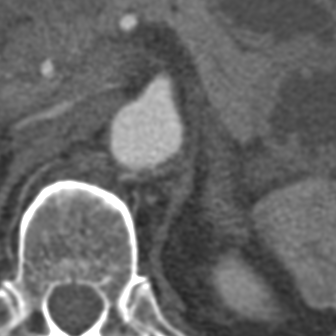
CT angiography of the aorta, axial slice.
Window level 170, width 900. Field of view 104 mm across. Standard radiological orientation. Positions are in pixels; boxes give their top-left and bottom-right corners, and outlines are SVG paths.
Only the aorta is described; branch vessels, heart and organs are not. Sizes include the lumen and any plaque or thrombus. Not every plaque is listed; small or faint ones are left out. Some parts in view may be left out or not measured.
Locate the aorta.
x1=107 y1=99 x2=181 y2=173.
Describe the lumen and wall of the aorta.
Contrast-filled lumen: near 340 HU. Non-calcified wall material: (x=164, y=164), on the left posterior side, about 60 HU.
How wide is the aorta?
Measuring 24 by 23 mm.
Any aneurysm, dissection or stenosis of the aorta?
Single lumen, without aneurysm or stenosis.